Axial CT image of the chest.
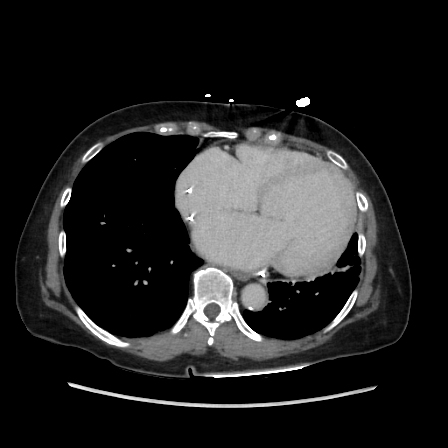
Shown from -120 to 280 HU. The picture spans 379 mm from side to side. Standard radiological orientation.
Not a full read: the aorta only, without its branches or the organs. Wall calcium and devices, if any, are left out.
The image passes through the descending aorta.
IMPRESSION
Venous phase. Attenuation in the aorta is near 140 HU. No aneurysm or dissection.